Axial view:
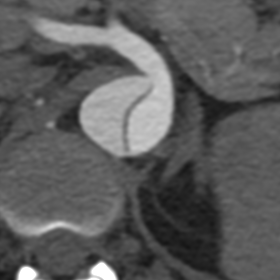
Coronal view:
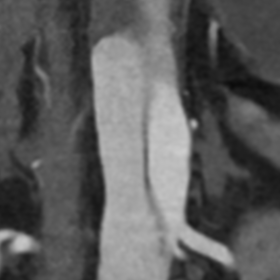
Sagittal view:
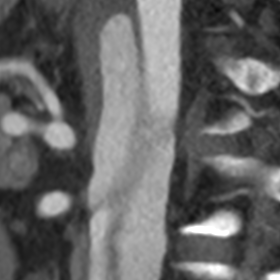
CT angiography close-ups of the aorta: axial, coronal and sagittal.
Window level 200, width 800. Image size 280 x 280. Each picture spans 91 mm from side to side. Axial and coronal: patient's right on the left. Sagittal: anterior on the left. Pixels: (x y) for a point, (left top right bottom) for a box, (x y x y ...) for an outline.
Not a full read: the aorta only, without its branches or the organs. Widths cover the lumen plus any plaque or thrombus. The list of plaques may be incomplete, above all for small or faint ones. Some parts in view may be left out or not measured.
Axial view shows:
Aorta: outline (128 75 138 75 172 109 172 123 149 150 138 155 114 155 82 129 80 109 82 102 100 85)
- finding: dissection, with two lumens
- size: 29 x 25 mm
- true lumen: outline (151 91 172 109 172 123 149 150 138 155 121 155 127 113 134 101 138 102), on the left side
- false lumen: outline (128 75 138 75 150 90 133 98 122 121 124 144 112 153 82 129 80 109 82 102 100 85), on the right side, near 330 HU
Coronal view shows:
Aorta from the descending thoracic part to the abdominal part: outline (97 0 180 0 178 10 168 12 168 20 180 106 191 123 191 149 182 239 168 262 166 279 99 279 107 200 91 61 91 19)
- finding: dissection
- size: greatest width here about 30 mm
- true lumen: (168 149)
- false lumen: (121 128), about 320 HU
- non-calcified plaque or thrombus: (121 16); (171 5)
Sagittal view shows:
Aorta from the descending thoracic part to the abdominal part: outline (89 0 179 0 179 94 163 217 165 250 157 279 89 279 87 276 92 247 89 221 94 212 87 204 87 191 94 174 94 141 104 105 100 67 102 29 96 27 96 15 100 13 89 7 85 2)
- finding: dissection
- size: greatest width here about 26 mm
- true lumen: (160 57)
- false lumen: (101 270); (119 165)
- non-calcified plaque or thrombus: (114 7)
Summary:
Dissection of the descending aorta and abdominal aorta.